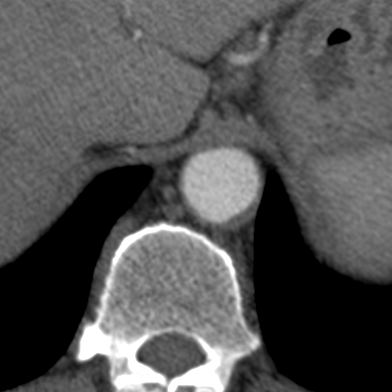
Transverse CT angiogram image through the aorta.
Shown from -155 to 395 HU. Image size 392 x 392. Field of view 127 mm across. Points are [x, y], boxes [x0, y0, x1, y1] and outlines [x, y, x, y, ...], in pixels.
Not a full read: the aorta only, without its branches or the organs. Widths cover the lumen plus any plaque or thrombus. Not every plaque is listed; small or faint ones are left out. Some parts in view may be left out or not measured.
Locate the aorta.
Outline [222, 148, 240, 150, 253, 163, 257, 186, 255, 195, 240, 212, 222, 222, 213, 222, 190, 203, 184, 193, 184, 175, 196, 155].
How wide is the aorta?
Diameter about 24 mm.
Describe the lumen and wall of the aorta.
Patent lumen: about 230 HU.
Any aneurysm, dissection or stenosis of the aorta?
No aneurysm, dissection or stenosis.